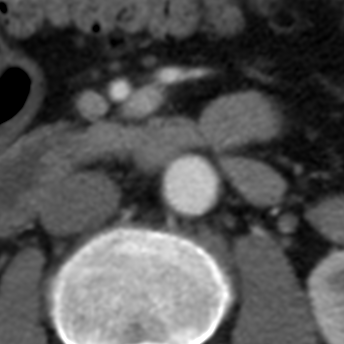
Axial CT angiography image of the abdomen.
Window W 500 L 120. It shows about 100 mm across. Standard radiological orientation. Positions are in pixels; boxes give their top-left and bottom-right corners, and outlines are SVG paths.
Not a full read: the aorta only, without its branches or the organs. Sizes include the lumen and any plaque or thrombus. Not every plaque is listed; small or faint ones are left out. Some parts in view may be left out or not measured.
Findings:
Abdominal aorta x1=165 y1=158 x2=214 y2=212: normal, measuring 16 by 15 mm. Lumen: about 240 HU.
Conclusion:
Normal aorta here.